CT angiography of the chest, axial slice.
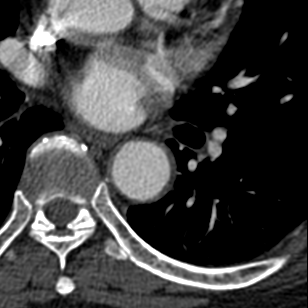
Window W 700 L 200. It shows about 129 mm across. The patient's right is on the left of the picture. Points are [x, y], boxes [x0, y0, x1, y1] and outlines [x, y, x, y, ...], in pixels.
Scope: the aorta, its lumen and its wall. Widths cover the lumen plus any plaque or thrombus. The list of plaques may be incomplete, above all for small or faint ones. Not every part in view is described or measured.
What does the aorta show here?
Descending aorta: outline [133, 136, 157, 139, 167, 147, 174, 160, 171, 184, 163, 194, 149, 201, 126, 198, 115, 189, 109, 177, 112, 152, 121, 142]
- finding: no aneurysm, dissection or stenosis
- size: measuring 28 by 28 mm
- patent lumen: outline [138, 141, 151, 142, 158, 146, 166, 154, 171, 167, 166, 186, 151, 198, 128, 196, 117, 186, 112, 173, 115, 157, 123, 146], near 320 HU